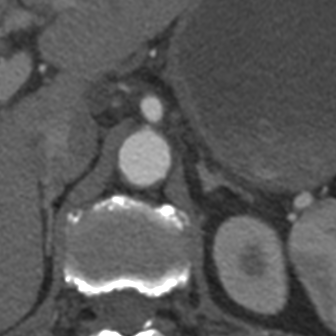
Axial CT angiography image of the abdomen.
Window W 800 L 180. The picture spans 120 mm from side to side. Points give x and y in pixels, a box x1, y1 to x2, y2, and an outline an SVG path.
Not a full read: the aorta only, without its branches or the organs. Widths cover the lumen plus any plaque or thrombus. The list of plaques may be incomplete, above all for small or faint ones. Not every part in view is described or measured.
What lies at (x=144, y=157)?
Lumen of the abdominal aorta.
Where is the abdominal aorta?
x1=120 y1=129 x2=169 y2=185.
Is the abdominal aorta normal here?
No aneurysm, dissection or stenosis.
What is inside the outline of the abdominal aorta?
Lumen: near 310 HU.
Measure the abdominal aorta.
About 19 mm across.